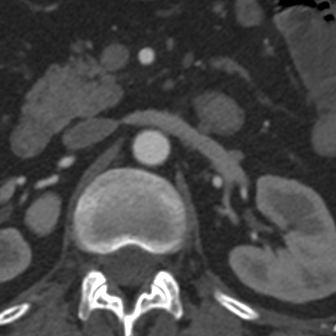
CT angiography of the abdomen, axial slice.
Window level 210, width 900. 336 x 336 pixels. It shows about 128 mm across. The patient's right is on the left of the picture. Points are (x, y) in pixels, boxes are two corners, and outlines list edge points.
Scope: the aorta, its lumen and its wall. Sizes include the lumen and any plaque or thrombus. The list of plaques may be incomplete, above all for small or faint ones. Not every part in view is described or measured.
Findings:
Abdominal aorta (133, 130)-(170, 164): not aneurysmal, dissected or narrowed, diameter about 14 mm. Patent lumen: near 350 HU.
Summary:
No aneurysm, dissection or stenosis here.